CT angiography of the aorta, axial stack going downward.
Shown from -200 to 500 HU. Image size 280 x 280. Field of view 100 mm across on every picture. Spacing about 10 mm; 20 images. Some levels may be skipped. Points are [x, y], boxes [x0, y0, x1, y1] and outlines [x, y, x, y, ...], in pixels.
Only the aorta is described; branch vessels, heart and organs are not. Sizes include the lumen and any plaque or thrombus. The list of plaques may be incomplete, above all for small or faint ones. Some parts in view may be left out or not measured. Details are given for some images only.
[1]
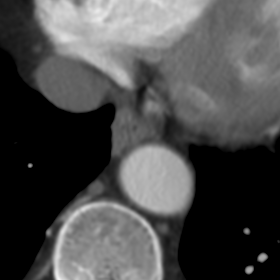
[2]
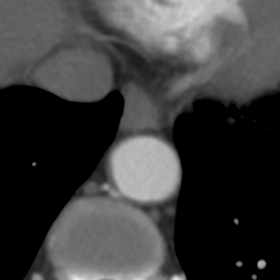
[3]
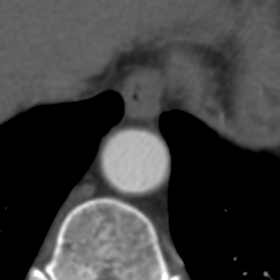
Image 1. Descending aorta [121, 147, 190, 211]: not aneurysmal, dissected or narrowed, measuring 26 by 22 mm.
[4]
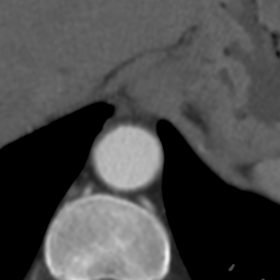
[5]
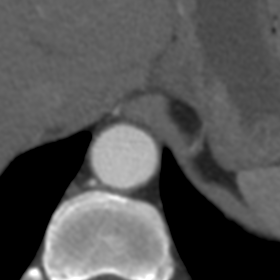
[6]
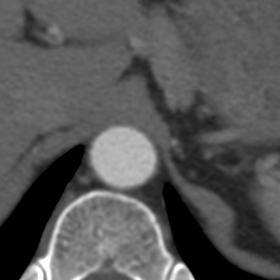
Image 6. Aorta [91, 126, 154, 187]: not aneurysmal, dissected or narrowed, measuring 23 by 22 mm.
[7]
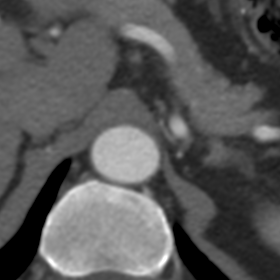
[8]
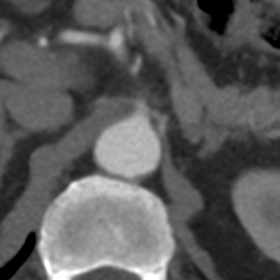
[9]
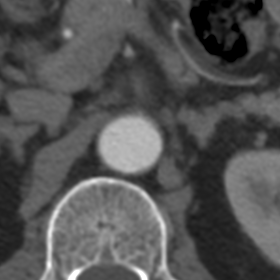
Image 7. Aorta [93, 126, 158, 181]: no aneurysm, dissection or stenosis, 24 x 20 mm.
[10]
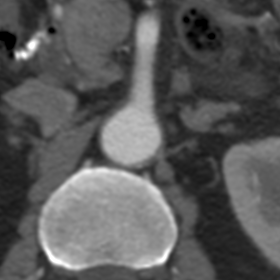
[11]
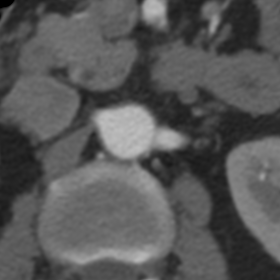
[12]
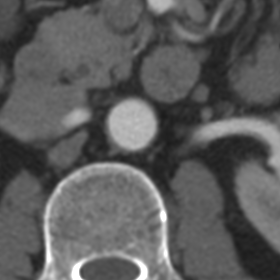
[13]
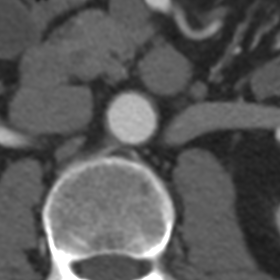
Image 10. Aorta [102, 103, 160, 164]: no aneurysm, dissection or stenosis, measuring 22 by 20 mm.
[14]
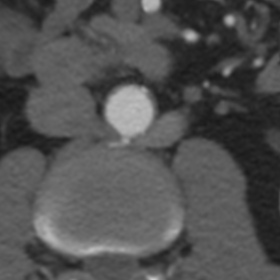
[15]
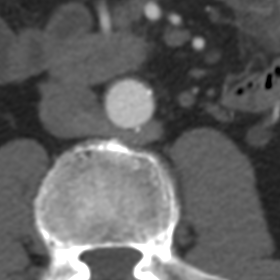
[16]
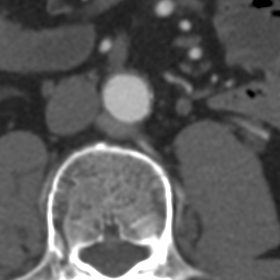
Image 15. Abdominal aorta [106, 81, 152, 127]: single lumen, without aneurysm or stenosis, measuring 17 by 17 mm.
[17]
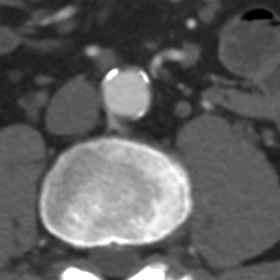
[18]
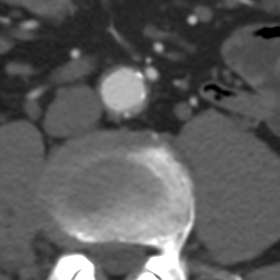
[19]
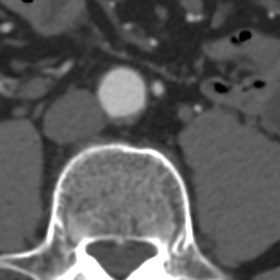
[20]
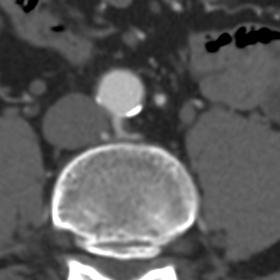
Image 17. Abdominal aorta [104, 70, 148, 116]: not aneurysmal, dissected or narrowed, about 17 mm across. Calcified plaque: [113, 72], on the right anterior side; [145, 78], along the left anterior wall.
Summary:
No aneurysm, dissection or stenosis on these images. Atherosclerosis, with calcified plaque.